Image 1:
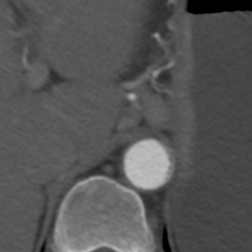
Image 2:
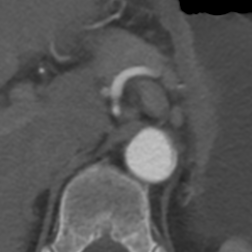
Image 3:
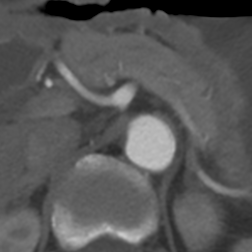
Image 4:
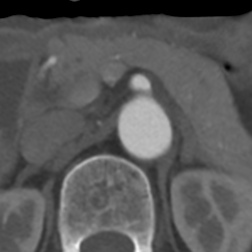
Consecutive axial CT angiography images running from head to feet.
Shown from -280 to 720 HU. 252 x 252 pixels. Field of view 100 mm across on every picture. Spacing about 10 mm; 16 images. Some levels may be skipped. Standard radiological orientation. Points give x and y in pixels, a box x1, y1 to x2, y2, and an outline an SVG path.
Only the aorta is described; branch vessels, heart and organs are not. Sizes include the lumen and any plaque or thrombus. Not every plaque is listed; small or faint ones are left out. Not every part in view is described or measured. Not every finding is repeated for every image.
Image 4. Abdominal aorta x1=120 y1=97 x2=170 y2=157: not aneurysmal, dissected or narrowed, about 20 mm wide, cut at a slant.
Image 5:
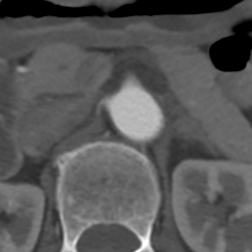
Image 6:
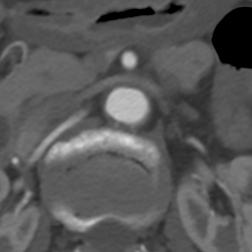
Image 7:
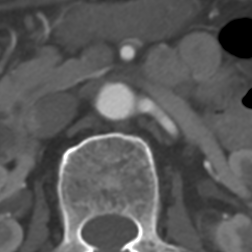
Image 5. Abdominal aorta x1=110 y1=89 x2=160 y2=139: not aneurysmal, dissected or narrowed, measuring 22 by 18 mm.
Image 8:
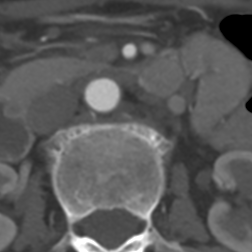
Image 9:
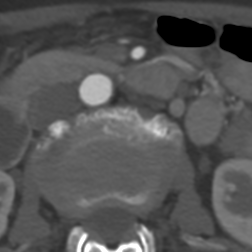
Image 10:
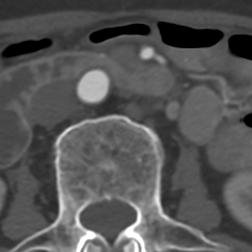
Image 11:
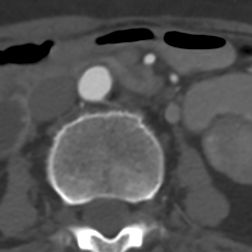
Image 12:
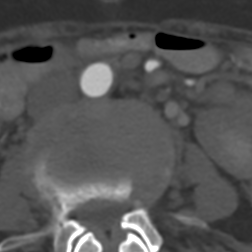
Image 12. Abdominal aorta x1=81 y1=64 x2=111 y2=95: no aneurysm, dissection or stenosis, measuring 14 by 12 mm.
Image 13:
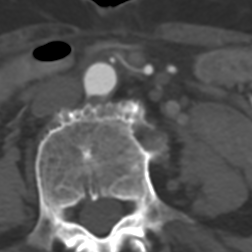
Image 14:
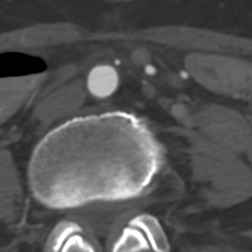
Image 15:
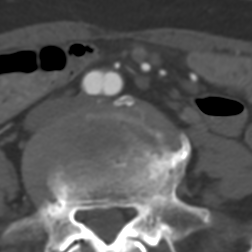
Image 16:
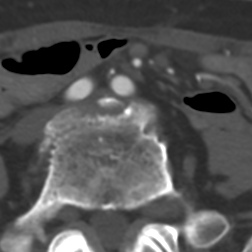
Image 13. Abdominal aorta x1=85 y1=64 x2=114 y2=93: not aneurysmal, dissected or narrowed, 13 x 12 mm.
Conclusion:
No aneurysm, dissection or stenosis on these images.